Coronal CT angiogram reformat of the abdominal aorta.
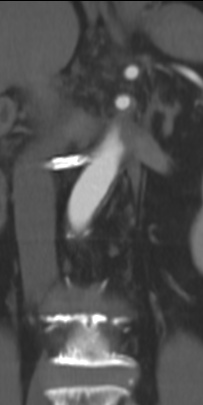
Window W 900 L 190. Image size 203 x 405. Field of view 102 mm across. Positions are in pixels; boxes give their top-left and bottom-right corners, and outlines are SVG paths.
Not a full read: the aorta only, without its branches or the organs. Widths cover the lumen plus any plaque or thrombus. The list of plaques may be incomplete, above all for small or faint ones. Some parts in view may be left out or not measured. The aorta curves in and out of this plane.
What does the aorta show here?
Abdominal aorta outline M118 118H126L117 130L126 149L119 159V171L113 178L110 196L98 208L86 229L70 232L68 203L74 185L86 168L87 153L100 147L111 132V121Z: not aneurysmal, dissected or narrowed, greatest width here about 17 mm. Non-calcified plaque or thrombus: (x=90, y=152); (x=117, y=123).